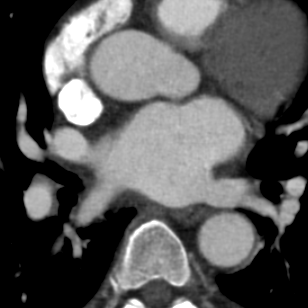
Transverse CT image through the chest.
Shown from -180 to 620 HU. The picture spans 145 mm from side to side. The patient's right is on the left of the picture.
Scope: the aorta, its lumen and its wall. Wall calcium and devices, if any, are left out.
Aortic parts shown: ascending aorta and descending thoracic aorta.
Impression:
Arterial phase. The aortic blood measures about 350 HU. No aneurysm or dissection.